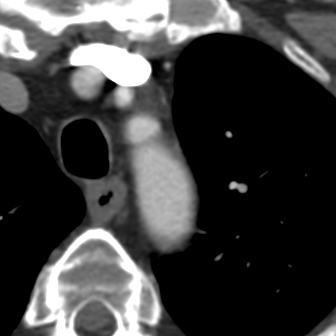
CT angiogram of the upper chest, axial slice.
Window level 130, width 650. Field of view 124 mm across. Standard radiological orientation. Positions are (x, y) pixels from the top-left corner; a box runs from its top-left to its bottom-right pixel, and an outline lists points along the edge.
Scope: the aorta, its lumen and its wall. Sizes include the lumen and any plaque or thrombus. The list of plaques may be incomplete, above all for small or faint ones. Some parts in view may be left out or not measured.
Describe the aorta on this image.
Aortic arch outline (141, 125) (150, 125) (154, 129) (154, 140) (180, 164) (189, 184) (189, 222) (176, 237) (157, 235) (148, 226) (141, 209) (134, 166) (135, 145) (128, 138) (128, 131): no aneurysm, dissection or stenosis, cut lengthwise, about 19 mm wide.